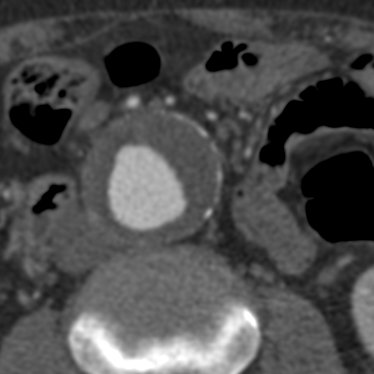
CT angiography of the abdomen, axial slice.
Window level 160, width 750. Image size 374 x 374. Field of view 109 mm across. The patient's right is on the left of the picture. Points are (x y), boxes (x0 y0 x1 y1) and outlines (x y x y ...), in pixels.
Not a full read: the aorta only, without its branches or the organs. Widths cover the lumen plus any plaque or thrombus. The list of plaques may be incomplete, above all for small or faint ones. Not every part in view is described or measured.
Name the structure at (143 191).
Lumen of the abdominal aorta.
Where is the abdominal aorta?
(86 113 221 246).
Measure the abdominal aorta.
41 x 38 mm.
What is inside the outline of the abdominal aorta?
Lumen: outline (123 148 147 148 168 167 184 201 176 216 152 227 132 227 116 218 109 188), about 290 HU. Non-calcified wall material: (184 152).
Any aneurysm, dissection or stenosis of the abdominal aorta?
Aneurysm.